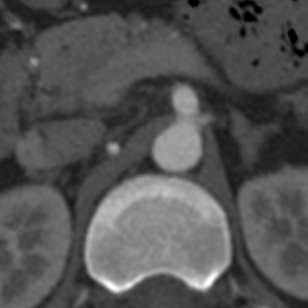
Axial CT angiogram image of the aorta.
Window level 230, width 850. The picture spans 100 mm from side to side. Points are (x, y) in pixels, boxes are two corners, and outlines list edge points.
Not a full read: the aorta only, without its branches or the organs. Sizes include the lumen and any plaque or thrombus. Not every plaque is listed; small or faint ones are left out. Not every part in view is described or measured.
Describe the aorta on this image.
[{"segment": "aorta", "location": "(155, 126)-(199, 168)", "finding": "single lumen, without aneurysm or stenosis", "size": "measuring 16 by 14 mm", "patent lumen": "near 330 HU"}]